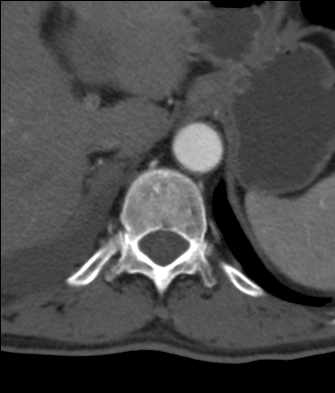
Transverse CT angiography image through the aorta.
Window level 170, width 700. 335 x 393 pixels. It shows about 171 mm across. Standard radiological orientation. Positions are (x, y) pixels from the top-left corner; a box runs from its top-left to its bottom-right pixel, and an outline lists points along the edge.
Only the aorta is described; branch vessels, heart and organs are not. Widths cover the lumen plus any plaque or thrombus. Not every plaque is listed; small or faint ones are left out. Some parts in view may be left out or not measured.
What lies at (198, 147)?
Patent lumen of the aorta.
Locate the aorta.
Outline (193, 124) (201, 124) (209, 128) (219, 140) (218, 160) (206, 169) (190, 168) (178, 159) (174, 149) (179, 134).
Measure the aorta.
Measuring 24 by 23 mm.
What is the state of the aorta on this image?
No aneurysm, dissection or stenosis.
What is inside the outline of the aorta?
Patent lumen: near 330 HU.